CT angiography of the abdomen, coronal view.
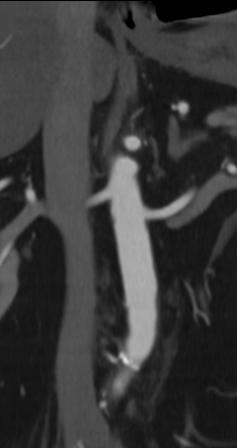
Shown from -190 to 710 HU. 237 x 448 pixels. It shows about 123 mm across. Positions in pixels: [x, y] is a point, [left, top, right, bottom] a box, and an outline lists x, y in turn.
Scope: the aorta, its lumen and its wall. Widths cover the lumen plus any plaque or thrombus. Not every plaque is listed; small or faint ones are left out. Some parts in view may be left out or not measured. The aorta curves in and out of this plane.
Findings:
Abdominal aorta outline [115, 154, 132, 157, 139, 196, 150, 213, 146, 228, 156, 279, 157, 338, 145, 362, 129, 373, 122, 388, 126, 393, 120, 398, 104, 398, 102, 385, 121, 367, 117, 356, 130, 331, 116, 232, 108, 215, 107, 204, 112, 203, 103, 196, 113, 165, 107, 161]: single lumen, without aneurysm or stenosis, up to about 19 mm wide on this picture. Non-calcified wall material: [111, 393], near 50 HU. Calcified plaque: [125, 360].
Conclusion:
No aneurysm, dissection or stenosis here. Atherosclerosis, with calcified plaque and non-calcified plaque or thrombus.